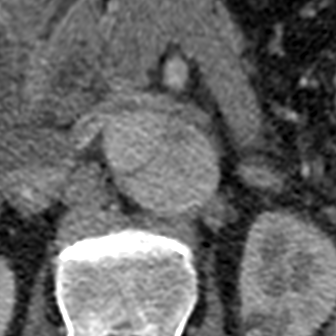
CT angiography of the aorta, axial slice.
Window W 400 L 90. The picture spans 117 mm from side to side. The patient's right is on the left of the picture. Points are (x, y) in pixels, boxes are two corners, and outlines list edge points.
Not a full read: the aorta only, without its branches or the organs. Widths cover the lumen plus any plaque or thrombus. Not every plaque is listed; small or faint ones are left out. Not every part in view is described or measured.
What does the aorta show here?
Aorta outline (148, 99) (156, 99) (167, 117) (190, 124) (214, 152) (216, 187) (212, 195) (197, 208) (189, 208) (175, 216) (157, 214) (137, 201) (109, 164) (103, 146) (90, 137) (90, 128) (96, 122) (107, 115) (135, 113): dissected and aneurysmal, measuring 46 by 32 mm. True lumen: (121, 150), on the right anterior side, near 130 HU. False lumen: (172, 183), along the left posterior wall, near 120 HU.